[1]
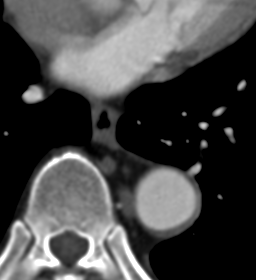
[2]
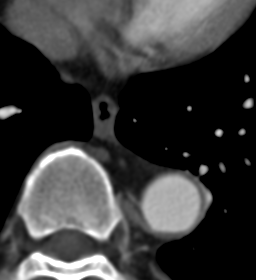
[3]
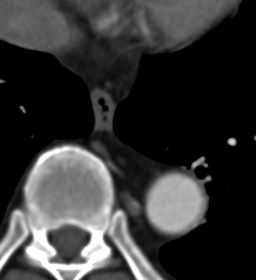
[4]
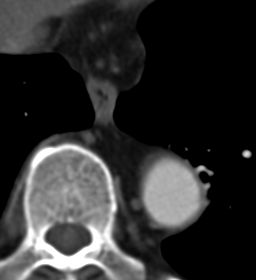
CT angiogram of the aorta, axial stack going downward.
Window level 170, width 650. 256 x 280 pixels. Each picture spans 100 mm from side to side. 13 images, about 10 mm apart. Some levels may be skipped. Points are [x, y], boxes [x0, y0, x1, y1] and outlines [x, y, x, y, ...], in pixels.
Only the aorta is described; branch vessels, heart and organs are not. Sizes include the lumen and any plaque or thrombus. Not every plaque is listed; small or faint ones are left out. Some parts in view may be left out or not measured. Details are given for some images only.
Image 2. Descending aorta [144, 176, 198, 230]: single lumen, without aneurysm or stenosis, about 22 mm across.
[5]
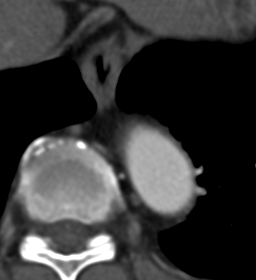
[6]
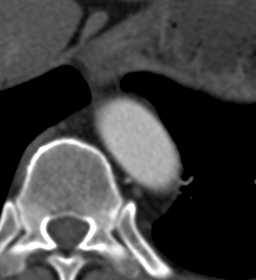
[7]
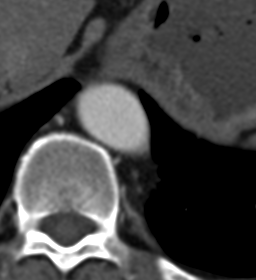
Image 7. Descending aorta [81, 87, 143, 148]: single lumen, without aneurysm or stenosis, short axis about 21 mm (oblique cut).
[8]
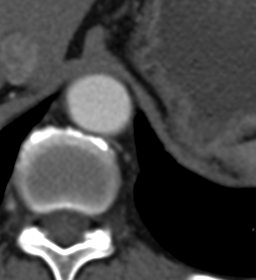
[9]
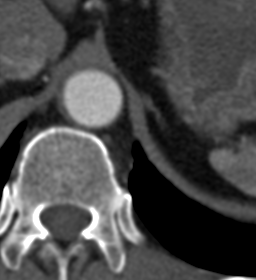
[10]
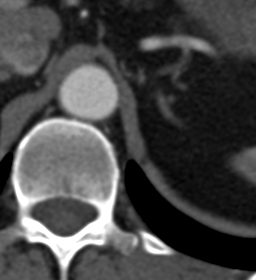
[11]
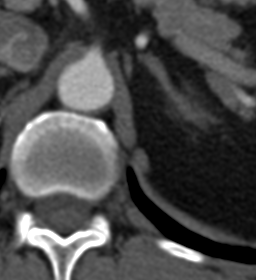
Image 11. Aorta [60, 63, 111, 108]: single lumen, without aneurysm or stenosis, 21 x 18 mm.
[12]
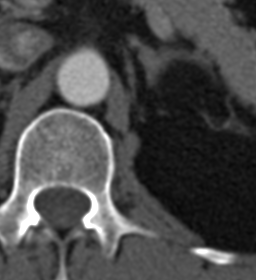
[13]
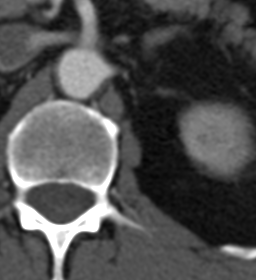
Image 13. Aorta [59, 47, 109, 98]: not aneurysmal, dissected or narrowed, diameter about 19 mm.
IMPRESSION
No aneurysm, dissection or stenosis on these images.